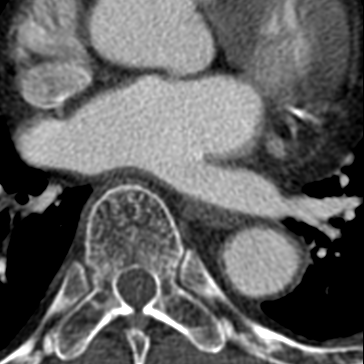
Axial CT angiography image of the chest.
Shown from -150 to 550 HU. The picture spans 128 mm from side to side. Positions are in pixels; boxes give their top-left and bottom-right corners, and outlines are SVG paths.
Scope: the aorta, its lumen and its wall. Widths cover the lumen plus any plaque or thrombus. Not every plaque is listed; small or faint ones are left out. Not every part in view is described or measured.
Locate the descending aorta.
x1=219 y1=228 x2=306 y2=297.
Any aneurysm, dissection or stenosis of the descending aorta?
No aneurysm, dissection or stenosis.
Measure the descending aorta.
About 24 mm wide, cut at a slant.
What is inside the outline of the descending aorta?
Contrast-filled lumen: (x=260, y=262), about 300 HU. Non-calcified wall material: (x=224, y=276), on the right posterior side; outline M290 233L302 240L306 262L302 276L288 292H284V285L290 283L301 257L297 245L289 237Z, on the left side.